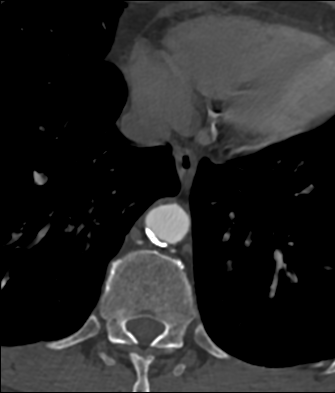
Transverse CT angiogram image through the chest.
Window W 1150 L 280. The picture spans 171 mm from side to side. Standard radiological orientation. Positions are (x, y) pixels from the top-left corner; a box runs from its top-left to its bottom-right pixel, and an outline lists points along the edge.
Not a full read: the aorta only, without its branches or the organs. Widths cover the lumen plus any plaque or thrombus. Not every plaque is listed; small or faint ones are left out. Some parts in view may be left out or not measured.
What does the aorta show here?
Descending aorta (145, 199)-(189, 245): single lumen, without aneurysm or stenosis, 25 x 22 mm. Patent lumen: near 480 HU. Calcified plaque: (149, 232), along the right posterior wall.